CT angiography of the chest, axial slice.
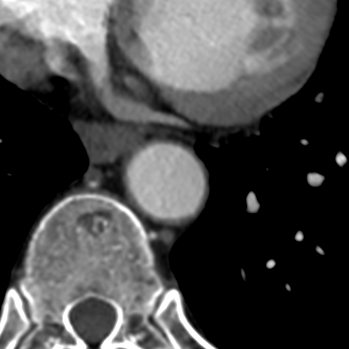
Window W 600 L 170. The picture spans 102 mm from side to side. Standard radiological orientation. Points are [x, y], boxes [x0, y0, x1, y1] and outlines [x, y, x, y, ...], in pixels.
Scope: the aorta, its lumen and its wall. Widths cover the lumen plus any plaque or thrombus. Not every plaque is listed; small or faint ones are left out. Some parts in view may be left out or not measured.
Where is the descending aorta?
[130, 145, 202, 217].
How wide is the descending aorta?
23 x 20 mm.
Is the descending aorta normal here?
Not aneurysmal, dissected or narrowed.
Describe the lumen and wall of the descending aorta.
Lumen: about 270 HU.